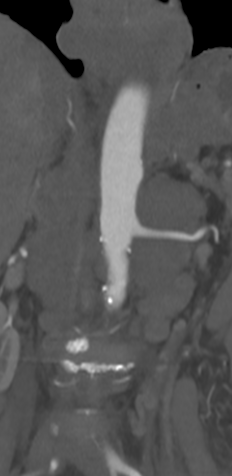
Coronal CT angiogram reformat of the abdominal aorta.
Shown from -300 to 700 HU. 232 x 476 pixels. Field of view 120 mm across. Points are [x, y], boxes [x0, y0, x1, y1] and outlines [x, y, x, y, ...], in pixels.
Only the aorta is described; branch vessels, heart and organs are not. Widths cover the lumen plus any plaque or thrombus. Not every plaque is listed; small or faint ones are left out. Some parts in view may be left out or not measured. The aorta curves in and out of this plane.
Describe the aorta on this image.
Aorta from the diaphragm to the abdominal part: [99, 86, 146, 304]
- finding: single lumen, without aneurysm or stenosis
- size: greatest width here about 21 mm
- wall calcification: [110, 300]